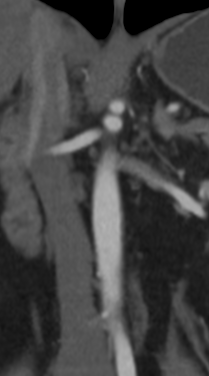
CT angiography of the abdomen, coronal view.
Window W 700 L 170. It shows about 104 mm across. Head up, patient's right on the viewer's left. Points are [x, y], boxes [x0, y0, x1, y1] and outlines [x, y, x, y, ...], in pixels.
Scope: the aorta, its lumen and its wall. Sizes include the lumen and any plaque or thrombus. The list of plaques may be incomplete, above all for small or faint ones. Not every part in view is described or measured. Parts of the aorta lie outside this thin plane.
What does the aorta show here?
Abdominal aorta [94, 166, 119, 305]: normal, up to about 12 mm wide on this picture.